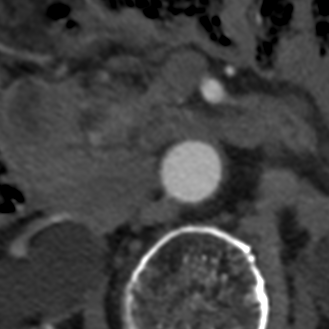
Axial CT angiography image of the abdomen.
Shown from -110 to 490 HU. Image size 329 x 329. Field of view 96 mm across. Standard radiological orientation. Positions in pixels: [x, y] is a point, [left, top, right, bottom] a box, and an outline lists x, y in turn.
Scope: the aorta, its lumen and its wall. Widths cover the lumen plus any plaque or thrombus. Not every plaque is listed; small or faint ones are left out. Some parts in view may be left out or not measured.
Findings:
Abdominal aorta outline [185, 142, 201, 142, 218, 157, 216, 186, 195, 201, 178, 199, 164, 185, 164, 161]: single lumen, without aneurysm or stenosis, diameter about 17 mm. Lumen: about 280 HU.
IMPRESSION
No aneurysm, dissection or stenosis here.